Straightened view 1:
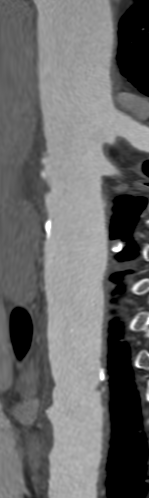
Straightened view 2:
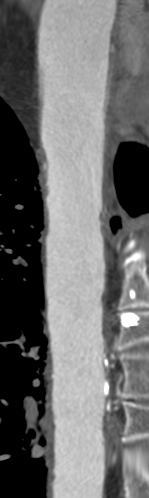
Straightened (curved planar) CT angiography reformats of the aorta in two planes at right angles.
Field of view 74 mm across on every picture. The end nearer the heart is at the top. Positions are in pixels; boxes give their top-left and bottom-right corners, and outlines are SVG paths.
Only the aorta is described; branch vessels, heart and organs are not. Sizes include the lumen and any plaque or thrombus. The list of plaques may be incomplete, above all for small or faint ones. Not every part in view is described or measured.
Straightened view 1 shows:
Aorta from the ascending part to the descending thoracic part x1=37 y1=0 x2=128 y2=497: borderline in width in the ascending part, below aneurysm size; no dissection or stenosis, greatest width here about 36 mm. Non-calcified wall material: outline M51 380H54L56 384L52 392L54 401L52 405L45 408Z; outline M47 418L53 423L54 429V443L50 456L45 452L48 446L46 444L48 441L46 438L48 435Z; outline M103 414L107 415L105 418L107 429L104 437L101 436Z. Wall calcification: (x=49, y=223); (x=102, y=376).
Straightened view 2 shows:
Aorta from the ascending part to the descending thoracic part x1=38 y1=0 x2=115 y2=497: single lumen, without dissection or stenosis; this cut does not show the true width, greatest width here about 34 mm. Non-calcified wall material: (x=50, y=437). Wall calcification: (x=106, y=362); (x=106, y=388).
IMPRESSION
Borderline calibre of the proximal ascending aorta. Calcified plaque and non-calcified plaque or thrombus.